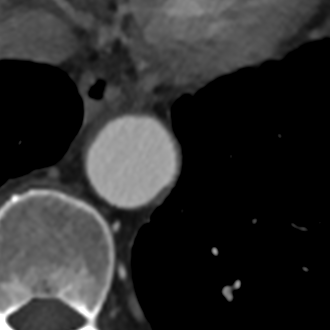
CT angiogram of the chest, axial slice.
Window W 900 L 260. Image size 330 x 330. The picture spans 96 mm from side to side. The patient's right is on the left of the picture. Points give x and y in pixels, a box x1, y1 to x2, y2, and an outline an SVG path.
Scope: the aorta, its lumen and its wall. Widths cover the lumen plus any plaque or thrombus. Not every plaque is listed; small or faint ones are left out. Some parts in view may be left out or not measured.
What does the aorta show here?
Descending aorta: x1=88 y1=118 x2=175 y2=205
- finding: single lumen, without aneurysm or stenosis
- size: measuring 27 by 24 mm